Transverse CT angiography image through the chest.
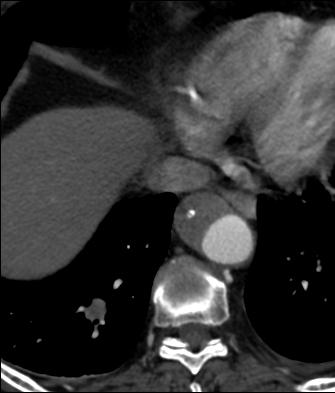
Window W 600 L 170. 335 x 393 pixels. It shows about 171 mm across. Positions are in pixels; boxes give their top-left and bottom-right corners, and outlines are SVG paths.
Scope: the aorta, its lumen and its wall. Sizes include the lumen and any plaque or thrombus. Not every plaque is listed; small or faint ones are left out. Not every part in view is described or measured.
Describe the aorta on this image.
Descending aorta: x1=177 y1=195 x2=251 y2=262
- finding: dissection
- size: short axis about 28 mm (oblique cut)
- true lumen: outline M227 215H235L243 220L251 234V249L240 261H216L208 256L202 247L204 236L210 226L216 220Z, on the left posterior side, about 280 HU
- non-calcified wall material: (x=196, y=227), on the right anterior side
- wall calcification: (x=192, y=212), on the right anterior side